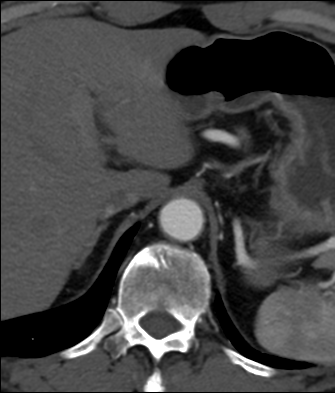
CT angiogram of the aorta, axial slice.
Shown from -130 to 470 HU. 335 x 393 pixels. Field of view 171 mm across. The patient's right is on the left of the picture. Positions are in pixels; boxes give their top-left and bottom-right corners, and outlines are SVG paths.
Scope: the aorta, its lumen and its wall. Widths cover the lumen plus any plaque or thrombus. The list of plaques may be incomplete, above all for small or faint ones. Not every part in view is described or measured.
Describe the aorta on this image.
Aorta outline M177 197L196 202L201 210V231L193 239L175 241L166 237L162 232L160 211Z: single lumen, without aneurysm or stenosis, diameter about 23 mm.